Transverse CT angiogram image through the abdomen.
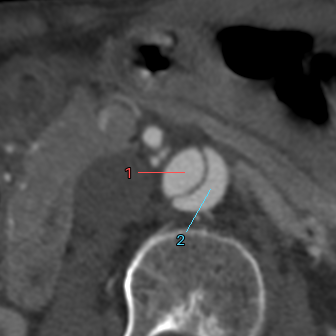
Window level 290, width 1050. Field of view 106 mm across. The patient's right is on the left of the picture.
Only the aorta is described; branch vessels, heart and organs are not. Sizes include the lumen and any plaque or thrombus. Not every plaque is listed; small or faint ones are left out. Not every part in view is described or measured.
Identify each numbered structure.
1. True lumen of the abdominal aorta.
2. False lumen of the abdominal aorta.
Dissection of the abdominal aorta.